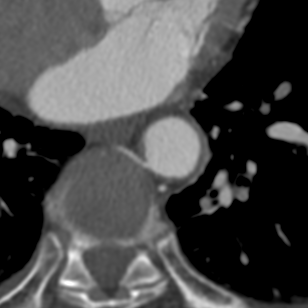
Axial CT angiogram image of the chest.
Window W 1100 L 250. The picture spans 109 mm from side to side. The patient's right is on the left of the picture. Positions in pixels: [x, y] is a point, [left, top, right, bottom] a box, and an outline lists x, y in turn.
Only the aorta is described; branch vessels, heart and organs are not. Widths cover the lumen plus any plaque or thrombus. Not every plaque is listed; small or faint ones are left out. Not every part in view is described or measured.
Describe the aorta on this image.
Descending aorta outline [160, 117, 179, 117, 198, 134, 200, 154, 196, 165, 184, 177, 160, 175, 152, 171, 140, 155, 140, 137, 144, 129]: no aneurysm, dissection or stenosis, 22 x 21 mm. Patent lumen: about 450 HU.